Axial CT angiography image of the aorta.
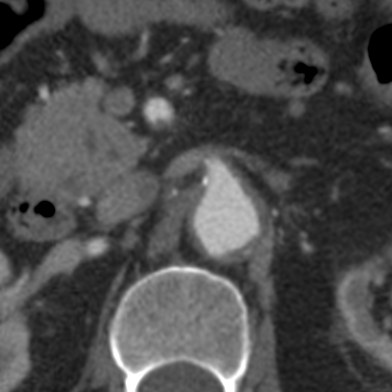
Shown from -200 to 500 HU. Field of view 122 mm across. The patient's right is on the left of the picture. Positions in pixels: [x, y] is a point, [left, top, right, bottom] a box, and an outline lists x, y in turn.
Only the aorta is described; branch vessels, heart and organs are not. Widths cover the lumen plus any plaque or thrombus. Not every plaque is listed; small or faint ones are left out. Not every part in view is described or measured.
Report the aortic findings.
Aorta outline [207, 171, 236, 180, 262, 204, 266, 214, 262, 238, 246, 256, 231, 263, 207, 258, 194, 245, 190, 234, 190, 210]: no aneurysm, dissection or stenosis, 28 x 24 mm. Lumen: [225, 219], near 300 HU. Non-calcified wall material: outline [234, 248, 243, 251, 238, 260, 231, 263, 215, 260, 216, 255], on the posterior side; outline [245, 190, 262, 204, 266, 214, 266, 228, 255, 247, 244, 244, 258, 232, 258, 218, 250, 197, 243, 193], on the left side.